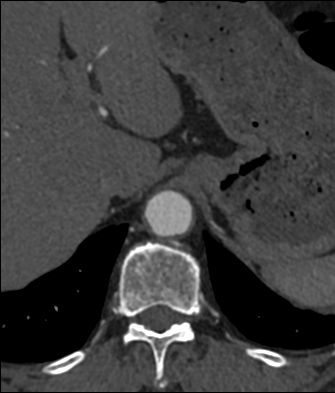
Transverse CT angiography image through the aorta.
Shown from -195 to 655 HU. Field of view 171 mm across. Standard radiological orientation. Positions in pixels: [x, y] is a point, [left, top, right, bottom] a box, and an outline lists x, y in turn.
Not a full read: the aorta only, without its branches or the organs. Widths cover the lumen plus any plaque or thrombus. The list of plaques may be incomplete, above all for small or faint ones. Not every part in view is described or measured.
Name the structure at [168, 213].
Lumen of the aorta.
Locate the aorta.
Outline [161, 191, 173, 191, 189, 202, 190, 222, 184, 232, 173, 235, 157, 235, 149, 224, 145, 216, 147, 204].
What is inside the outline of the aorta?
Lumen: near 320 HU.
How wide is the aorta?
Measuring 24 by 23 mm.
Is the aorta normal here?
Not aneurysmal, dissected or narrowed.